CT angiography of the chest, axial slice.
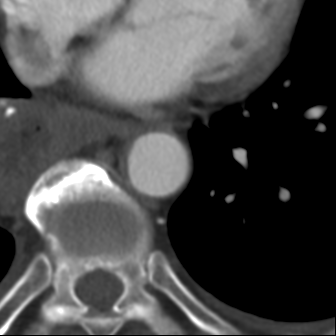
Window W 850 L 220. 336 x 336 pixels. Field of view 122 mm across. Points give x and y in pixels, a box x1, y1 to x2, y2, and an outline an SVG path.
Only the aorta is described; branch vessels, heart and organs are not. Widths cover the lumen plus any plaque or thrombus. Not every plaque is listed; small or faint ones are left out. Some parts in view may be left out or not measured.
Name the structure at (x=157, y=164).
Contrast-filled lumen of the descending aorta.
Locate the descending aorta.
x1=128 y1=132 x2=186 y2=195.
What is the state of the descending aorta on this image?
Not aneurysmal, dissected or narrowed.
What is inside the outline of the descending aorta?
Contrast-filled lumen: near 340 HU.
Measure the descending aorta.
24 x 22 mm.